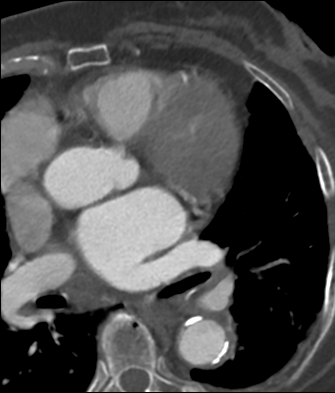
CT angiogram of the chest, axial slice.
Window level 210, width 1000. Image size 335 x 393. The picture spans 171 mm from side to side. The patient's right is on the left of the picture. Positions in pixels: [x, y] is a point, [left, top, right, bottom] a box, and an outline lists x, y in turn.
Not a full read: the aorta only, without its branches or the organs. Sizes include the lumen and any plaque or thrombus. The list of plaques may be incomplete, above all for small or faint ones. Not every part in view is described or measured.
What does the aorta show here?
[{"segment": "descending thoracic aorta", "location": "[176, 316, 228, 366]", "finding": "no aneurysm, dissection or stenosis", "size": "measuring 28 by 26 mm", "contrast-filled lumen": "outline [204, 318, 210, 318, 219, 324, 226, 331, 227, 339, 209, 364, 194, 366, 181, 357, 177, 342, 187, 328, 201, 322]", "wall calcification": "[190, 321], on the right anterior side; [216, 360], along the left posterior wall"}]